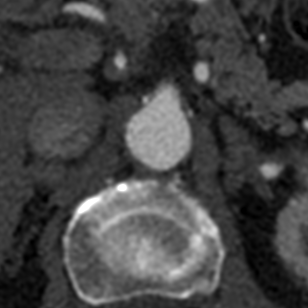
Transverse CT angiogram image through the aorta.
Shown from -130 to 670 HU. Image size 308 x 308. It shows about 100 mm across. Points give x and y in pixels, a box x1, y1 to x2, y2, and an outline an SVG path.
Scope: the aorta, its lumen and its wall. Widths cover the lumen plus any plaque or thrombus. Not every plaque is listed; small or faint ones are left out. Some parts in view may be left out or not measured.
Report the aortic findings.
Aorta x1=129 y1=93 x2=194 y2=167: no aneurysm, dissection or stenosis, measuring 24 by 21 mm.